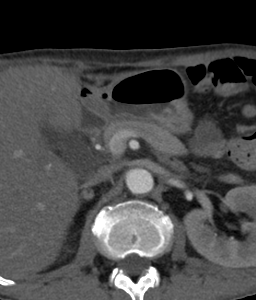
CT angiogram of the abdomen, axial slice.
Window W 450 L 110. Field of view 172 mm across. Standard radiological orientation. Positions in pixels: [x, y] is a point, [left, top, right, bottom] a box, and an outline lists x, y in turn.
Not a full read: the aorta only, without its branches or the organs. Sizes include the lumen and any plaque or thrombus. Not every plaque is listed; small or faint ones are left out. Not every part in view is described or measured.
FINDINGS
Abdominal aorta [127, 170, 151, 192]: single lumen, without aneurysm or stenosis, 18 x 15 mm.
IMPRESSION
No aneurysm, dissection or stenosis here.